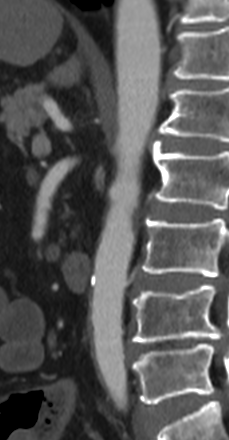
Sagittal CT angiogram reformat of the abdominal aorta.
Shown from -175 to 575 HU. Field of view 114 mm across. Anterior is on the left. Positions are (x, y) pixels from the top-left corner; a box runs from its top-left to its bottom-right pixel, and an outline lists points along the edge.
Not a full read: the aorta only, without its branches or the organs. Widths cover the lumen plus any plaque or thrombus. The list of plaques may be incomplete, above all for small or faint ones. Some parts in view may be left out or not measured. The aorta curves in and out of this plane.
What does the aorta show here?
Aorta from the descending thoracic part to the abdominal part: outline (119, 0) (154, 0) (159, 71) (154, 120) (139, 157) (139, 228) (123, 295) (123, 367) (129, 393) (105, 393) (85, 323) (95, 270) (91, 266) (119, 170) (115, 148)
- finding: no aneurysm, dissection or stenosis
- size: greatest width here about 21 mm
- non-calcified plaque or thrombus: outline (88, 314) (91, 315) (91, 338) (88, 337) (85, 329); (105, 388); outline (136, 206) (139, 207) (137, 211) (139, 227) (133, 231) (132, 215)
- wall calcification: (93, 280)